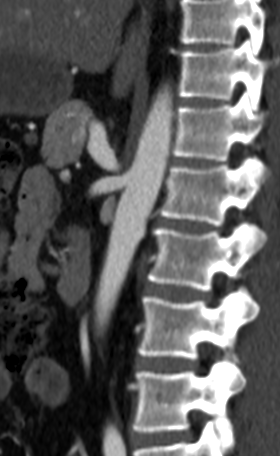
CT angiography of the abdomen, sagittal view.
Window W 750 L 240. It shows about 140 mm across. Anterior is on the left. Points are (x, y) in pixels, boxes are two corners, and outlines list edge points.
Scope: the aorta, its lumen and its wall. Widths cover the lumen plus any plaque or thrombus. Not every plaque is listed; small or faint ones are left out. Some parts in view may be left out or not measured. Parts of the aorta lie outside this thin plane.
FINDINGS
Aorta from the diaphragm to the abdominal part outline (163, 91) (169, 92) (171, 101) (170, 145) (166, 168) (146, 219) (144, 233) (134, 249) (124, 278) (116, 292) (115, 300) (104, 320) (99, 320) (97, 297) (117, 205) (124, 190) (119, 186) (119, 176) (130, 169) (148, 114) (158, 94): normal, up to about 18 mm wide on this picture.
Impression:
Normal aorta here.